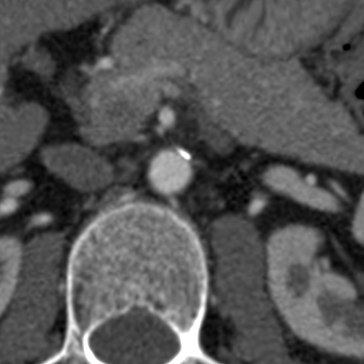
CT angiography of the abdomen, axial slice.
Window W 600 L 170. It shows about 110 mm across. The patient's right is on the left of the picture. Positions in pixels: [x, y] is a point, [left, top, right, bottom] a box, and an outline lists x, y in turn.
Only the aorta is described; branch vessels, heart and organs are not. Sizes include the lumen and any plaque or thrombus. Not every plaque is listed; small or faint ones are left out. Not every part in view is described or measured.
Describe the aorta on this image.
Abdominal aorta [151, 152, 188, 191]: not aneurysmal, dissected or narrowed, about 12 mm across. Lumen: about 270 HU.